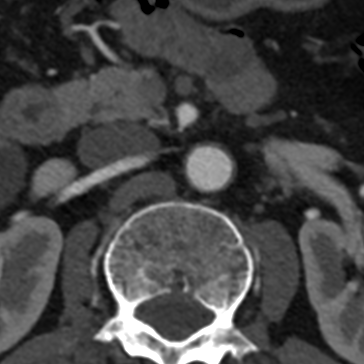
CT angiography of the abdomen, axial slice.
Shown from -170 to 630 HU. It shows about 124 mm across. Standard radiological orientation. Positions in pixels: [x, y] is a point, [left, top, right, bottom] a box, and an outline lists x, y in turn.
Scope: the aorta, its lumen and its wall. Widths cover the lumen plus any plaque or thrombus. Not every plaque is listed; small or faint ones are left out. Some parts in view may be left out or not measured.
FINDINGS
Abdominal aorta [187, 144, 235, 190]: single lumen, without aneurysm or stenosis, 17 x 16 mm.
IMPRESSION
No aneurysm, dissection or stenosis here.